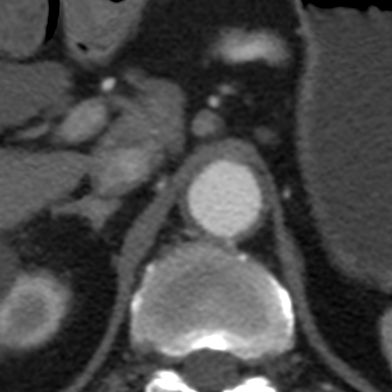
CT angiography of the aorta, axial slice.
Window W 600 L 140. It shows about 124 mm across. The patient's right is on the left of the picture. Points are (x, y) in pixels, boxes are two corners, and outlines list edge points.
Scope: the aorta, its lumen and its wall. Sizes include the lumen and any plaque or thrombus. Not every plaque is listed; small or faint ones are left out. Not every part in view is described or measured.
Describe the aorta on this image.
Aorta: outline (218, 161) (244, 167) (260, 191) (255, 217) (232, 236) (221, 236) (204, 228) (191, 213) (188, 201) (188, 191) (195, 180)
- finding: not aneurysmal, dissected or narrowed
- size: measuring 23 by 22 mm